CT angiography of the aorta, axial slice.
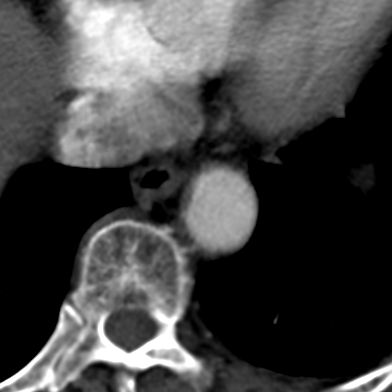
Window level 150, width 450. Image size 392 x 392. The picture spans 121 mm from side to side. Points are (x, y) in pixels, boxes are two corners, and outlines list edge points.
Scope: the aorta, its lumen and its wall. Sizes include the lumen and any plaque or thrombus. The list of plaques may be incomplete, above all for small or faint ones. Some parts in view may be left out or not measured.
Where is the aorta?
Outline (213, 163) (223, 163) (235, 173) (251, 191) (253, 200) (253, 220) (244, 242) (224, 255) (209, 255) (200, 250) (182, 221) (182, 198) (191, 176).
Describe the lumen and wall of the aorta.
Contrast-filled lumen: outline (215, 169) (235, 173) (246, 184) (253, 200) (253, 220) (237, 244) (213, 248) (195, 237) (187, 213) (198, 178), near 220 HU. Non-calcified wall material: (187, 200), along the right anterior wall; (220, 251), on the posterior side.
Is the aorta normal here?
Not aneurysmal, dissected or narrowed.
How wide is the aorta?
About 22 mm wide, cut at a slant.